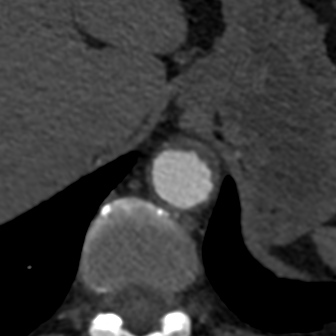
Transverse CT angiogram image through the aorta.
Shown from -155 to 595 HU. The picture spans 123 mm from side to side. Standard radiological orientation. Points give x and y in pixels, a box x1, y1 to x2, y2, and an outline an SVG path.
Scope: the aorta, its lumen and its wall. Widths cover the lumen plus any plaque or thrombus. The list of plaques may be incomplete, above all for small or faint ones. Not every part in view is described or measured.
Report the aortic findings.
Aorta x1=153 y1=136 x2=220 y2=207: non-enhancing thickening of the wall, 27 x 25 mm. Lumen: outline M164 151L193 152L205 164L210 178L203 181L206 184L210 182L212 188L203 201L191 207H176L155 190L153 162Z, along the right posterior wall, 70% of the cross-section. Wall thickening: outline M172 136H188L204 143L212 151L220 165V186L217 190L211 182V171L192 150L157 151L158 146Z, on the left anterior side, near 40 HU.